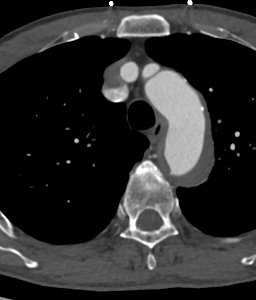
Axial CT angiography image of the upper chest.
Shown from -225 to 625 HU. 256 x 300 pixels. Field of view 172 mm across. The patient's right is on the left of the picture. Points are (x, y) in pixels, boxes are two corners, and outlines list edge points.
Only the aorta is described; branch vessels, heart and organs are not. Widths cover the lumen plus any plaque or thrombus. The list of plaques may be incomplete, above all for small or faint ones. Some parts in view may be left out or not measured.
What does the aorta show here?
[{"segment": "aortic arch", "location": "(145, 71)-(213, 185)", "finding": "wider than usual", "size": "cut lengthwise, about 36 mm wide", "lumen": "(182, 112)", "non-calcified wall material": "outline (207, 110) (213, 152) (212, 164) (207, 176) (202, 182) (194, 185) (179, 185) (174, 183) (160, 169) (158, 145) (161, 138) (165, 136) (163, 154) (170, 169) (169, 173) (173, 175) (182, 175) (186, 173) (196, 164) (202, 151) (205, 130) (205, 112); outline (197, 90) (204, 98) (206, 103) (205, 108) (201, 104) (196, 93)", "wall calcification": "(202, 108)"}]